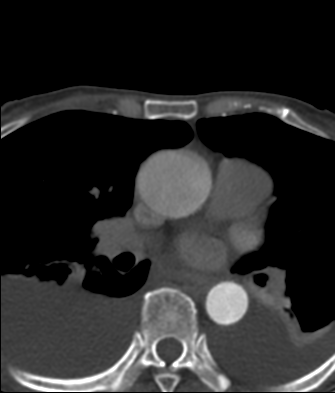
CT angiogram of the chest, axial slice.
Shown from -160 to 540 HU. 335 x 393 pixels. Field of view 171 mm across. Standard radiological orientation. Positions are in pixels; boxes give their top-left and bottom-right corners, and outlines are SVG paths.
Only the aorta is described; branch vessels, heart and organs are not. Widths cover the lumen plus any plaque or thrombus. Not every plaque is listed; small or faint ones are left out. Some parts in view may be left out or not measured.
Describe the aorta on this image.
Ascending aorta: x1=139 y1=152 x2=210 y2=216
- finding: borderline calibre; not dissected or narrowed
- size: measuring 37 by 32 mm
- patent lumen: about 180 HU
Descending aorta: x1=206 y1=282 x2=248 y2=324
- finding: no aneurysm, dissection or stenosis
- size: about 22 mm across
- patent lumen: near 370 HU